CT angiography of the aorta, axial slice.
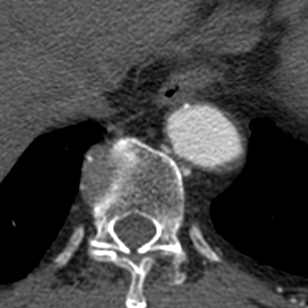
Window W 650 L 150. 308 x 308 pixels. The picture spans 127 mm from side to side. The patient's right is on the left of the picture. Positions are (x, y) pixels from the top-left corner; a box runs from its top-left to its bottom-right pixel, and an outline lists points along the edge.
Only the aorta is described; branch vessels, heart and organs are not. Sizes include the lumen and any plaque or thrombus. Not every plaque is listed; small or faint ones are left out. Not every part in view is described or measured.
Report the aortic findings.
Aorta (163, 99)-(244, 172): not aneurysmal, dissected or narrowed, short axis about 27 mm (oblique cut). Contrast-filled lumen: (203, 136). Non-calcified wall material: (177, 106), on the right anterior side; (221, 168), along the left posterior wall; (235, 124), along the left anterior wall.